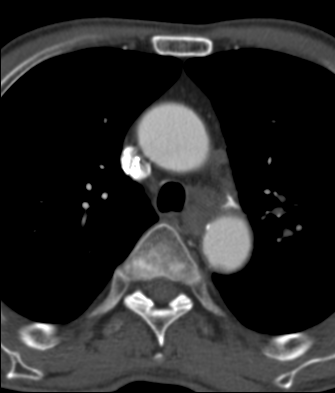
Transverse CT angiography image through the chest.
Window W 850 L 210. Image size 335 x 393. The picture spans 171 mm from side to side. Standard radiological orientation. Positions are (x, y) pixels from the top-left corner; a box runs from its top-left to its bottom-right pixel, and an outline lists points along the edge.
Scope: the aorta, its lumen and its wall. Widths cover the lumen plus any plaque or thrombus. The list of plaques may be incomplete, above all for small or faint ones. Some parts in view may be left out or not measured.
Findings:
Ascending aorta outline (166, 103) (186, 107) (199, 119) (205, 130) (206, 156) (200, 165) (186, 171) (176, 171) (156, 163) (144, 153) (139, 144) (141, 120) (152, 109): borderline calibre; not dissected or narrowed, measuring 38 by 32 mm.
Descending aorta outline (225, 210) (231, 210) (244, 223) (249, 238) (247, 259) (243, 265) (231, 271) (212, 269) (203, 260) (198, 244) (198, 233) (203, 223): no aneurysm, dissection or stenosis, about 27 mm wide, cut at a slant. Contrast-filled lumen: outline (223, 216) (240, 219) (248, 232) (248, 252) (243, 261) (233, 269) (212, 265) (203, 250) (203, 239) (210, 229) (210, 224). Non-calcified wall material: (202, 232), on the right side. Calcified plaque: (208, 227), along the right anterior wall.
Impression:
Borderline calibre of the ascending aorta. Atherosclerosis, with calcified plaque and non-calcified plaque or thrombus.